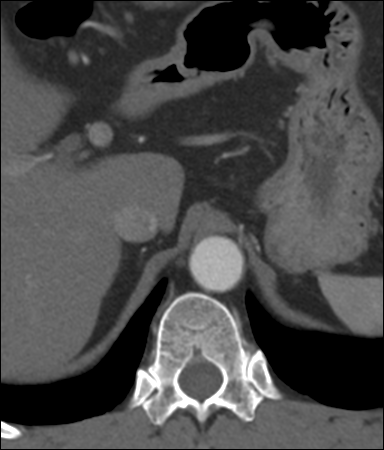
Transverse CT angiography image through the aorta.
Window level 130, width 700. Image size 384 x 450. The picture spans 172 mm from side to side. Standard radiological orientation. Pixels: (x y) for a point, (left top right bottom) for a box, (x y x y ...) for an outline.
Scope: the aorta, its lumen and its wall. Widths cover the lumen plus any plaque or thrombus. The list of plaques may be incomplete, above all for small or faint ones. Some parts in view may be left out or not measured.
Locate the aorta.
Outline (208 239 227 240 240 256 240 272 227 287 206 287 192 270 192 257 197 247).
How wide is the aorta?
About 22 mm across.
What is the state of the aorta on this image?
Not aneurysmal, dissected or narrowed.
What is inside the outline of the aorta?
Patent lumen: about 260 HU.